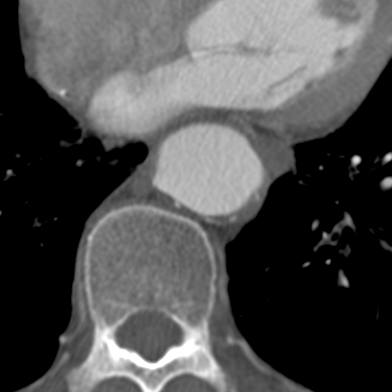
Axial CT angiogram image of the chest.
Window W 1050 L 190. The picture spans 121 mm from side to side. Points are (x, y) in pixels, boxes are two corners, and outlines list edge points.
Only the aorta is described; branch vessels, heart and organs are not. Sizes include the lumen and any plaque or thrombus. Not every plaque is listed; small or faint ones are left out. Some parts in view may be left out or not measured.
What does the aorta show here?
Descending thoracic aorta (155, 124)-(263, 221): wider than usual, 34 x 28 mm. Patent lumen: about 400 HU.